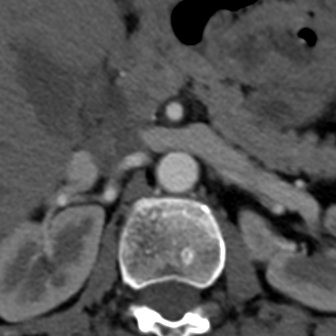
CT angiogram of the abdomen, axial slice.
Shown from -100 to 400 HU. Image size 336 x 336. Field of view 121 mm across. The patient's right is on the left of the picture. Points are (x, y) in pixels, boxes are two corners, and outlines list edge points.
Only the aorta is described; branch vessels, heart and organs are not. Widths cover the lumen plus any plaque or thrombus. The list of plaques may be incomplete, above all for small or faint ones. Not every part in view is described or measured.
FINDINGS
Abdominal aorta (159, 153)-(195, 191): not aneurysmal, dissected or narrowed, about 14 mm across.
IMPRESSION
No aneurysm, dissection or stenosis here.